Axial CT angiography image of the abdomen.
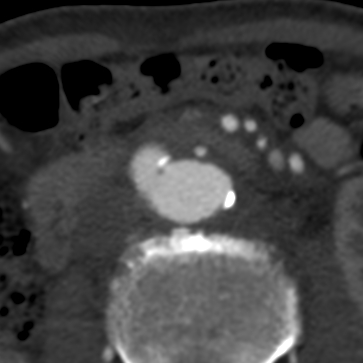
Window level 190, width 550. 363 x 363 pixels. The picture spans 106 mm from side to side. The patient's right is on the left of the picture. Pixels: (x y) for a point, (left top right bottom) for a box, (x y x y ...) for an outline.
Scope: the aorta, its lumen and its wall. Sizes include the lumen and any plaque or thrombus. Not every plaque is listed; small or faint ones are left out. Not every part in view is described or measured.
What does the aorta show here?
Abdominal aorta (132 146 235 221): dissected, with a true and a false lumen, 31 x 19 mm. True lumen: outline (174 158 209 163 230 179 223 208 198 221 176 221 150 204 150 184 163 167 171 170 169 163), on the left posterior side. False lumen: (144 167), on the right anterior side, about 280 HU. Calcified plaque: (162 161), along the right anterior wall; (230 199), on the left side.